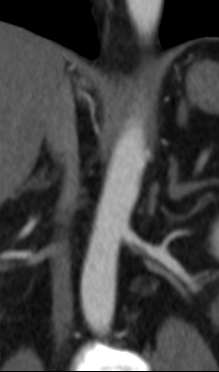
CT angiography of the abdomen, coronal view.
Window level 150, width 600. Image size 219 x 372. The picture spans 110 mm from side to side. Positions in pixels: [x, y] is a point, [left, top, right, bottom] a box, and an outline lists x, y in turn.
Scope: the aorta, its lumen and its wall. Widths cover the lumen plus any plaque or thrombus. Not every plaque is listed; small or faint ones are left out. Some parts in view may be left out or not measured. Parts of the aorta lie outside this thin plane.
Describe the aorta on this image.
Descending thoracic aorta outline [127, 0, 160, 0, 158, 15, 149, 33, 140, 32]: not aneurysmal, dissected or narrowed, cut off-center by this plane.
Abdominal aorta outline [131, 117, 141, 119, 143, 146, 149, 155, 139, 174, 136, 196, 127, 219, 131, 233, 119, 241, 116, 250, 110, 321, 107, 329, 96, 331, 87, 320, 83, 307, 83, 272, 112, 155]: not aneurysmal, dissected or narrowed, cut off-center by this plane.